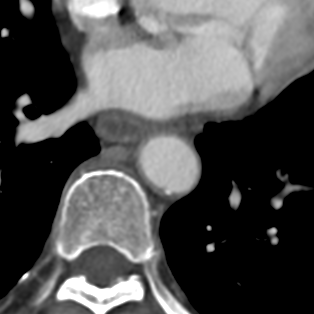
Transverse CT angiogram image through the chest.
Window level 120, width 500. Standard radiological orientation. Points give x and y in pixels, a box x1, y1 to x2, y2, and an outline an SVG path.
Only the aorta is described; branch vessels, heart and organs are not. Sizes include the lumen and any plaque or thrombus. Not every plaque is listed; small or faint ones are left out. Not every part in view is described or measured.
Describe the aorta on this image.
Descending aorta x1=138 y1=133 x2=203 y2=198: not aneurysmal, dissected or narrowed. Patent lumen: (x=171, y=163). Non-calcified wall material: outline M142 173L152 183L162 186L165 194H155L143 182Z, on the right posterior side; (x=195, y=150), on the left anterior side.